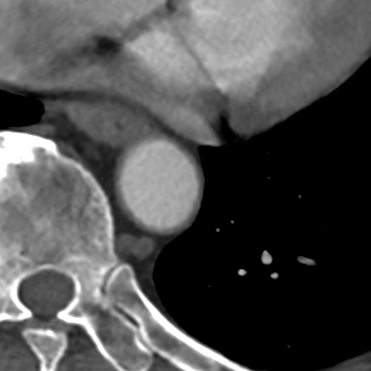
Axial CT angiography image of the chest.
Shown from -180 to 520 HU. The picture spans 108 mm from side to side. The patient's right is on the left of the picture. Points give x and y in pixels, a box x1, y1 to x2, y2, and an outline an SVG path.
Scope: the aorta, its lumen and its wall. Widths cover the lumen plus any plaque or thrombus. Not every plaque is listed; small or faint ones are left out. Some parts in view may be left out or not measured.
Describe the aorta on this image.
Descending thoracic aorta x1=116 y1=137 x2=198 y2=228: not aneurysmal, dissected or narrowed, measuring 27 by 24 mm.